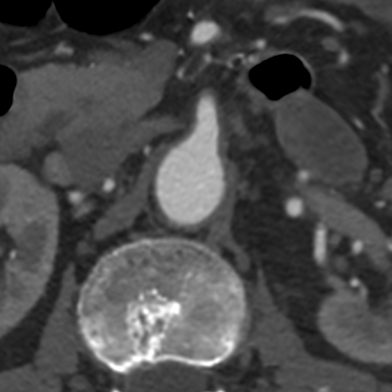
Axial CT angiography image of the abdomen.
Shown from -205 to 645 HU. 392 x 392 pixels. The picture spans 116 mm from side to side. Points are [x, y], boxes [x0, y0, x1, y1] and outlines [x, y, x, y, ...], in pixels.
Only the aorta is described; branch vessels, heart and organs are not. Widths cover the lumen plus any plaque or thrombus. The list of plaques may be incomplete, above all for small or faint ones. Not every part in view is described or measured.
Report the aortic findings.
Abdominal aorta outline [192, 133, 212, 133, 217, 138, 224, 190, 220, 203, 205, 218, 194, 225, 181, 225, 162, 211, 155, 195, 155, 177, 164, 156]: no aneurysm, dissection or stenosis, about 20 mm wide, cut at a slant.